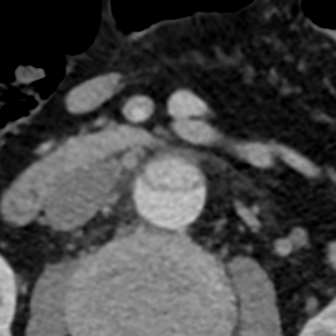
Transverse CT angiography image through the abdomen.
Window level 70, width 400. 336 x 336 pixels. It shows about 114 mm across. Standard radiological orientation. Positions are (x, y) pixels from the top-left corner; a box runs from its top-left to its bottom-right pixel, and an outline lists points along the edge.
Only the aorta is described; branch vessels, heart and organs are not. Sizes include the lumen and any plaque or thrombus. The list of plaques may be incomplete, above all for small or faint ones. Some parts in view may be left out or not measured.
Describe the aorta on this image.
[{"segment": "abdominal aorta", "location": "outline (165, 159) (180, 159) (190, 165) (204, 187) (198, 213) (180, 229) (156, 225) (136, 209) (136, 182) (151, 163)", "finding": "dissected, with a true and a false lumen", "size": "diameter about 24 mm", "true lumen": "outline (165, 159) (180, 159) (196, 171) (199, 179) (190, 188) (169, 190) (163, 184) (153, 186) (146, 179) (146, 168), along the anterior wall, about 140 HU", "false lumen": "outline (139, 179) (153, 189) (159, 187) (163, 191) (196, 189) (202, 185) (202, 205) (180, 229) (156, 225) (136, 209) (134, 190), along the posterior wall, near 150 HU"}]